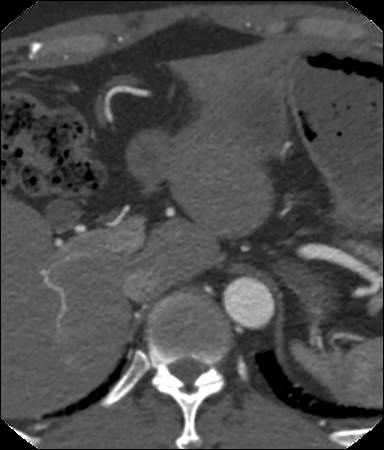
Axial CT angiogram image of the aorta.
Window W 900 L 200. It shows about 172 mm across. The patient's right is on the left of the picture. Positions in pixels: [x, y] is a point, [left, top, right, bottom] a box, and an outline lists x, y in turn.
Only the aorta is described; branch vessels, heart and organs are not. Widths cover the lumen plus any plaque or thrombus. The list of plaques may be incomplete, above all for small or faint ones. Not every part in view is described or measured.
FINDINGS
Aorta outline [241, 278, 261, 282, 273, 301, 272, 314, 258, 326, 243, 326, 235, 321, 225, 308, 225, 290, 236, 279]: unremarkable, about 22 mm across.
Summary:
Normal aorta here.